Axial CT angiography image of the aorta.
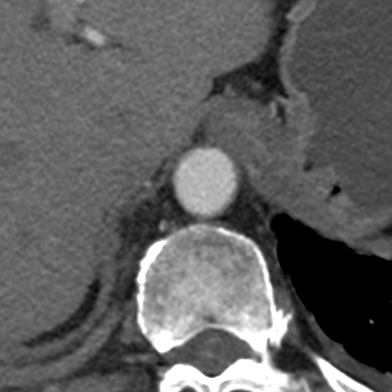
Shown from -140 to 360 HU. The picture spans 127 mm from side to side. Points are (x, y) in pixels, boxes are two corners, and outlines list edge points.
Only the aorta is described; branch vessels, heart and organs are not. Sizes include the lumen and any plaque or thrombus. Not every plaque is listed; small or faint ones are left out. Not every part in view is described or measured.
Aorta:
Aorta (176, 149)-(235, 214): no aneurysm, dissection or stenosis, diameter about 21 mm.
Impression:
No aneurysm, dissection or stenosis here.